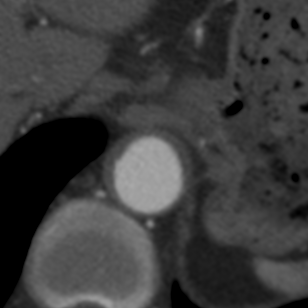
Axial CT angiogram image of the aorta.
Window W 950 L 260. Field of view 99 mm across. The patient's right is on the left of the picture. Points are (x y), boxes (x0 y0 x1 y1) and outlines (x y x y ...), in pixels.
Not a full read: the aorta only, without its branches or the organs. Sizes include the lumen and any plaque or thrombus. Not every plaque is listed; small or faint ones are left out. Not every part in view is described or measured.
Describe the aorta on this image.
Aorta: (115 138 181 212)
- finding: single lumen, without aneurysm or stenosis
- size: 24 x 22 mm